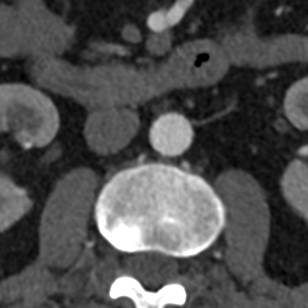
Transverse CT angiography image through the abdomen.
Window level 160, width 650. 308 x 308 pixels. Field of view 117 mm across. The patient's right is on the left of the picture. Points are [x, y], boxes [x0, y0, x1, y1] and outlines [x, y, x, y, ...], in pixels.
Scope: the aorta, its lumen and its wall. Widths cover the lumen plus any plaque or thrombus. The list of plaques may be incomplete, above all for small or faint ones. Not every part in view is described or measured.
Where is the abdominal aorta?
[151, 116, 191, 153].
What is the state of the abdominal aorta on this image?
Unremarkable.
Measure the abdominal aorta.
About 15 mm across.
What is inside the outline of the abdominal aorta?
Lumen: near 280 HU.